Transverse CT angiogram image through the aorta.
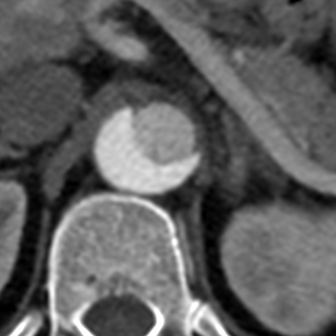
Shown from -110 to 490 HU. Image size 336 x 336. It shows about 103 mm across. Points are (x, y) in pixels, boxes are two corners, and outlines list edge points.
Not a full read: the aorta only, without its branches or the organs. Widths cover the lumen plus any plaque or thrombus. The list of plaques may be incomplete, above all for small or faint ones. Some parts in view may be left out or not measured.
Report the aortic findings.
Aorta: (94, 103)-(198, 196)
- finding: dissected, with a true and a false lumen
- size: measuring 32 by 28 mm
- true lumen: (165, 132), on the left anterior side, near 240 HU
- false lumen: outline (121, 107) (132, 110) (128, 114) (136, 119) (137, 139) (151, 157) (198, 161) (180, 185) (160, 194) (138, 196) (120, 192) (100, 173) (94, 158) (96, 132) (100, 123), along the right posterior wall, about 370 HU